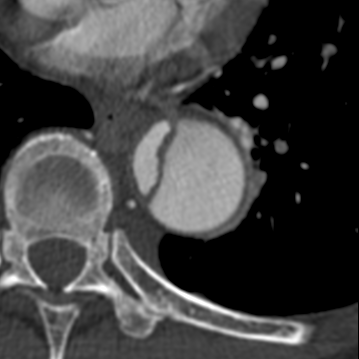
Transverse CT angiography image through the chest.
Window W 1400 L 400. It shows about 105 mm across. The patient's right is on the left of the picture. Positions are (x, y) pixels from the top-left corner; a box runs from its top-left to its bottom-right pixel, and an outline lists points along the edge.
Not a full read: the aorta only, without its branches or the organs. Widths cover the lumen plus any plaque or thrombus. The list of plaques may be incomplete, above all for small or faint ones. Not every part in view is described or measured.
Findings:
Descending aorta (131, 116)-(254, 234): dissection, 37 x 35 mm. True lumen: (145, 163), on the right side. False lumen: outline (177, 118) (213, 123) (234, 140) (243, 162) (245, 186) (237, 214) (229, 220) (235, 225) (228, 230) (217, 234) (178, 232) (159, 223) (153, 216) (156, 210) (147, 208) (159, 185) (163, 153) (175, 135) (171, 122), about 590 HU.
Conclusion:
Dissection of the descending aorta.